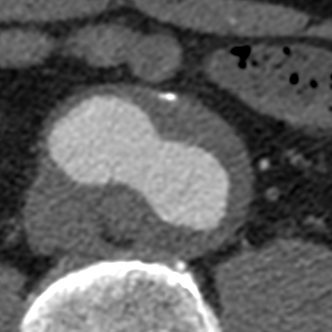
Axial CT angiography image of the abdomen.
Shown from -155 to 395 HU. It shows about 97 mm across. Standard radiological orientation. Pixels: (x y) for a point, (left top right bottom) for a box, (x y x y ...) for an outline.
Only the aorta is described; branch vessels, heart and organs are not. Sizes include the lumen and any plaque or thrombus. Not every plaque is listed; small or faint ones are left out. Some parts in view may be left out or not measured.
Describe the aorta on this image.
Abdominal aorta: (37 88 254 259)
- finding: aneurysmal dilatation
- size: about 46 mm wide, cut at a slant
- patent lumen: outline (92 97 115 97 136 106 146 114 161 141 201 148 217 162 226 173 226 195 222 215 212 227 196 229 185 223 171 223 166 216 159 216 147 197 127 181 111 177 104 183 78 181 50 155 50 135 55 125), near 230 HU
- non-calcified wall material: (126 216)